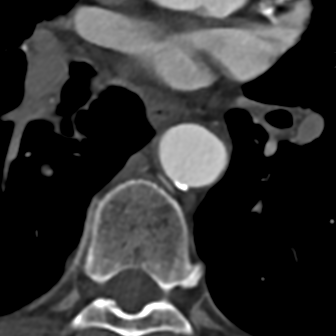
Transverse CT angiogram image through the chest.
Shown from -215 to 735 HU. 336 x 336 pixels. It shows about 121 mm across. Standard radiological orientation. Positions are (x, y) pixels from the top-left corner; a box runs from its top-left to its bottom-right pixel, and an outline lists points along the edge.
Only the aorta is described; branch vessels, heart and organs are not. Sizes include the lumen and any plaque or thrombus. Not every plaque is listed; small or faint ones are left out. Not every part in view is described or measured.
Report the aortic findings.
Descending thoracic aorta: (157, 124)-(226, 189)
- finding: no aneurysm, dissection or stenosis
- size: diameter about 25 mm
- calcified plaque: (183, 187), on the posterior side